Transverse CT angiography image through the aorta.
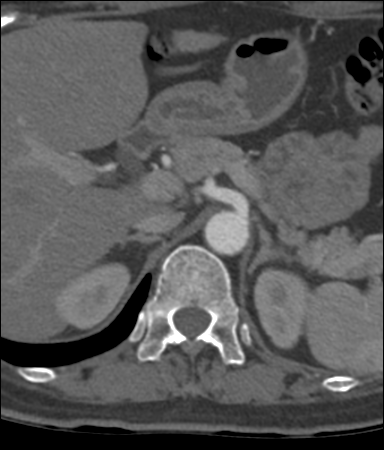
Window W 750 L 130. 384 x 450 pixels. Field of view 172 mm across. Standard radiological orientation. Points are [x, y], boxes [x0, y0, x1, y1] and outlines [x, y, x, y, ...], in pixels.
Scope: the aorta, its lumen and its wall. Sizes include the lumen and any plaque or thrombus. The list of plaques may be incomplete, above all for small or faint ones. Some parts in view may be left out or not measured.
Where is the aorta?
Outline [237, 203, 246, 205, 248, 237, 237, 251, 220, 252, 214, 249, 206, 238, 207, 222, 218, 213, 231, 212].
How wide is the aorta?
Short axis about 18 mm (oblique cut).
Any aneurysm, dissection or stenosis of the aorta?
Normal.
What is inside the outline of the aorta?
Lumen: near 290 HU.